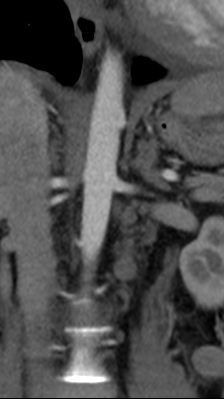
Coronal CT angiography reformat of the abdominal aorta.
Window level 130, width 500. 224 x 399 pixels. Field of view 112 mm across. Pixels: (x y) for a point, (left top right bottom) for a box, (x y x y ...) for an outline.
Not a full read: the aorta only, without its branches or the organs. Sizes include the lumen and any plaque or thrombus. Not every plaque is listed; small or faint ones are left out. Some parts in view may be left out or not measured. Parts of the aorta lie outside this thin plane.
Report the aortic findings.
Aorta from the diaphragm to the abdominal part outline (107 57 114 57 118 62 120 74 119 93 125 122 118 129 114 173 123 185 110 192 98 248 93 254 86 254 81 245 86 197 83 174 91 120): unremarkable, up to about 16 mm wide on this picture.